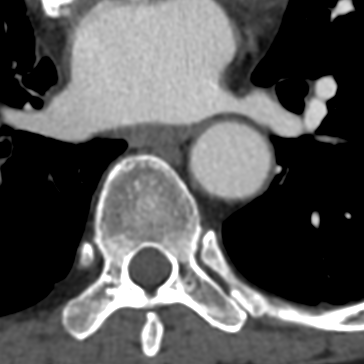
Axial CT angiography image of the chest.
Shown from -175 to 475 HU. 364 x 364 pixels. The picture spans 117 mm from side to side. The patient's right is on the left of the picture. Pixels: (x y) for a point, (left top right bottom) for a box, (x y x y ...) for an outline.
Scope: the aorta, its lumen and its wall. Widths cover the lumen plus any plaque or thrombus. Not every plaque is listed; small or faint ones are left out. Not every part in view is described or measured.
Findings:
Descending aorta (191 118 275 202): not aneurysmal, dissected or narrowed, about 27 mm across. Patent lumen: outline (218 124 244 126 265 145 269 156 267 168 261 183 252 192 223 196 210 192 195 175 193 149 199 139), about 290 HU.
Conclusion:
No aneurysm, dissection or stenosis here.